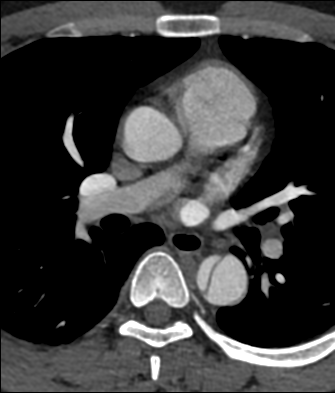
Axial CT angiography image of the chest.
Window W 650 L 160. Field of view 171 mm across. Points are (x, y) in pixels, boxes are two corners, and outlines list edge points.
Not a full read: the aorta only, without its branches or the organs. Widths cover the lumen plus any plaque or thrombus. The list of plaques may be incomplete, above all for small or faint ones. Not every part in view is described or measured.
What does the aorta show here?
Ascending aorta (124, 107)-(180, 160): single lumen, without aneurysm or stenosis, diameter about 28 mm.
Descending thoracic aorta (198, 255)-(245, 304): dissected, with a true and a false lumen, about 25 mm across. True lumen: outline (210, 257) (214, 257) (215, 260) (207, 278) (206, 287) (202, 290) (198, 285) (198, 271) (200, 265), along the right anterior wall, near 310 HU. False lumen: outline (227, 255) (232, 255) (243, 266) (244, 291) (236, 299) (226, 304) (211, 302) (205, 296) (211, 284) (212, 274) (217, 264), near 290 HU.
The ascending aorta is spared here and on the rest of the scan: Stanford type B.